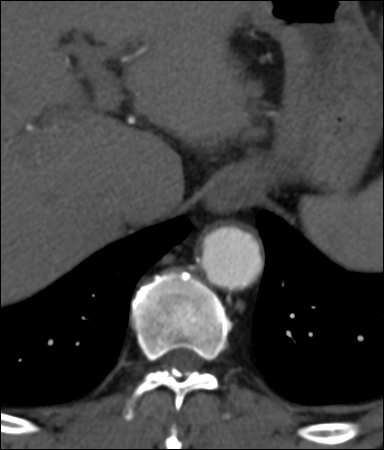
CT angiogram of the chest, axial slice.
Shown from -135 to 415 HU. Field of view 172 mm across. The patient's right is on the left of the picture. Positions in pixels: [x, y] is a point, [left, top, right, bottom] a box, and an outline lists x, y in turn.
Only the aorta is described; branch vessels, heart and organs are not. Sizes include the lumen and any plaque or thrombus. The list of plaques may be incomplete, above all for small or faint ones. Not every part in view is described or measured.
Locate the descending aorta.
Outline [221, 219, 241, 221, 247, 224, 257, 237, 261, 268, 243, 287, 224, 287, 211, 282, 197, 262, 197, 243, 201, 233, 210, 224].
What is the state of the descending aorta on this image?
Single lumen, without aneurysm or stenosis.
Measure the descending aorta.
About 30 mm across.
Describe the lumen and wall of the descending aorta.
Patent lumen: near 240 HU. Non-calcified wall material: [223, 223], along the right anterior wall, near 20 HU.